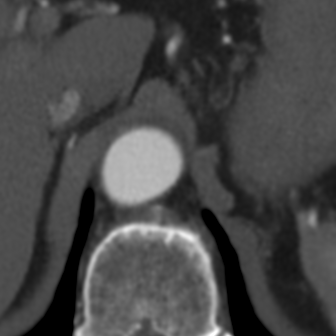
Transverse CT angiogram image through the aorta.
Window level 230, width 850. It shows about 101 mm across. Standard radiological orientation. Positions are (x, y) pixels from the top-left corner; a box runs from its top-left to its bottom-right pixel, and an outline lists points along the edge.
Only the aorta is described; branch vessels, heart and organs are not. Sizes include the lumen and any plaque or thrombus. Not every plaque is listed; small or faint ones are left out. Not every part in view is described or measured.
FINDINGS
Aorta (103, 128)-(182, 205): unremarkable, 26 x 22 mm.
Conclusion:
Normal aorta here.